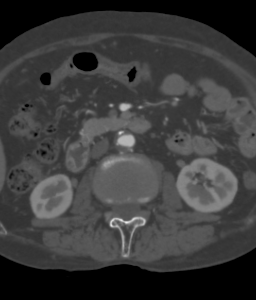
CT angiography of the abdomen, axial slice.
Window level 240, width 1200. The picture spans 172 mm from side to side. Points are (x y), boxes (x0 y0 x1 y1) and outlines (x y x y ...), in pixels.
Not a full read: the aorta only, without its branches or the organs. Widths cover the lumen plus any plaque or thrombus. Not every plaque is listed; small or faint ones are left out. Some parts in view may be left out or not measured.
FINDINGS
Abdominal aorta outline (121 130 127 130 133 136 133 144 127 150 120 150 114 144 114 138): narrowed lumen (stenosis), 14 x 13 mm. Contrast-filled lumen: outline (129 134 133 137 133 144 131 146 121 145 121 136), taking 40% of the vessel's area. Non-calcified plaque or thrombus: outline (117 133 118 137 116 144 129 147 129 149 120 150 115 146 114 138), on the right posterior side, near 60 HU.
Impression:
Stenosis of the abdominal aorta.